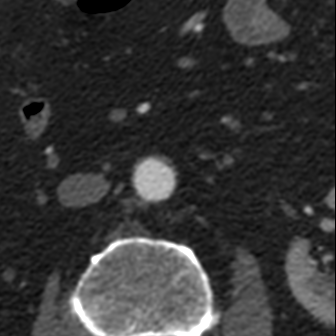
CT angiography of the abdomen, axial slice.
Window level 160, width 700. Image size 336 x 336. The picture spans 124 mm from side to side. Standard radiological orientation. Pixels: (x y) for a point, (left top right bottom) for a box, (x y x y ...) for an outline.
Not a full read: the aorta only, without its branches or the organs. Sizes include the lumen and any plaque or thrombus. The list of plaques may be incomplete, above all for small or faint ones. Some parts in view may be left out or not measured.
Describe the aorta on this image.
[{"segment": "abdominal aorta", "location": "(135 155 172 198)", "finding": "not aneurysmal, dissected or narrowed", "size": "17 x 14 mm"}]